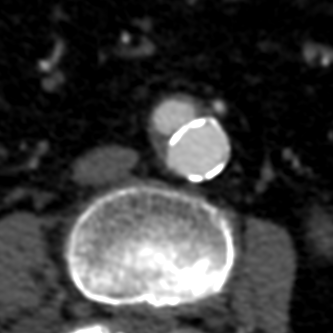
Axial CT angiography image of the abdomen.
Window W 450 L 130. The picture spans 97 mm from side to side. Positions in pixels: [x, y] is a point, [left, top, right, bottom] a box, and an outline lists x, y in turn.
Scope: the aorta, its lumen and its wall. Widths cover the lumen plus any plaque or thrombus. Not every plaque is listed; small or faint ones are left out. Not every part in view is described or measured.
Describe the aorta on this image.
Abdominal aorta [150, 97, 227, 181]: dissection, measuring 27 by 19 mm. True lumen: [193, 148], along the left posterior wall. False lumen: [169, 114], on the right anterior side, about 200 HU. Non-calcified wall material: outline [152, 128, 169, 138, 163, 159, 155, 151], on the right side; [201, 114], on the left anterior side. Wall calcification: [175, 138], on the right side; [196, 178], on the left posterior side.